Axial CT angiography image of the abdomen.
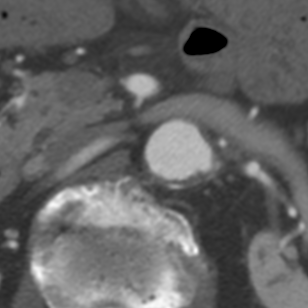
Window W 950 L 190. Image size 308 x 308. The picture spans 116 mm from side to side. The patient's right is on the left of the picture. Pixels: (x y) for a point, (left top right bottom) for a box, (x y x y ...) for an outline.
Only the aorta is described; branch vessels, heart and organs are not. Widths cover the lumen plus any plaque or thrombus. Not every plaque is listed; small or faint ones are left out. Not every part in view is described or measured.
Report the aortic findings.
[{"segment": "abdominal aorta", "location": "(148 122 209 177)", "finding": "single lumen, without aneurysm or stenosis", "size": "about 22 mm across"}]